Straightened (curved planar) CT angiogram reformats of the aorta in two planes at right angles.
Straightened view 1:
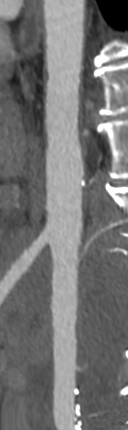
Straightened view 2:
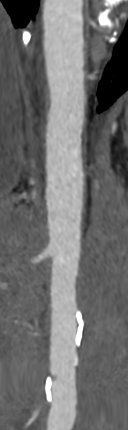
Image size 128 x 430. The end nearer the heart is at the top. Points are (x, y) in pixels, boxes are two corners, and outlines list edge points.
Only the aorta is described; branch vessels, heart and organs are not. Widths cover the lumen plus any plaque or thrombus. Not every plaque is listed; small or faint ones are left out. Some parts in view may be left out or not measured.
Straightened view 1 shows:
Aorta from the descending thoracic part to the abdominal part outline (44, 0) (83, 0) (79, 68) (85, 119) (82, 179) (86, 184) (79, 190) (73, 325) (73, 379) (78, 395) (72, 402) (78, 404) (77, 418) (82, 424) (75, 429) (58, 429) (54, 414) (54, 259) (45, 240) (49, 213) (42, 155) (46, 131) (42, 85) (50, 78): single lumen, without aneurysm or stenosis. Non-calcified plaque or thrombus: (46, 146); outline (80, 81) (83, 90) (83, 111) (80, 116) (85, 119) (82, 122) (84, 130) (82, 148) (79, 146) (76, 130) (79, 108) (77, 92). Calcified plaque: (76, 391); (77, 426); (82, 183).
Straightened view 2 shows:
Aorta from the descending thoracic part to the abdominal part outline (46, 0) (82, 3) (85, 172) (73, 287) (75, 307) (82, 318) (78, 327) (83, 329) (74, 348) (75, 414) (69, 429) (48, 427) (52, 403) (45, 389) (45, 382) (57, 379) (50, 356) (54, 257) (48, 251) (51, 234) (45, 206): no aneurysm, dissection or stenosis. Non-calcified plaque or thrombus: (48, 94). Calcified plaque: (48, 384); (79, 317); (80, 329).
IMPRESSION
No aneurysm, dissection or stenosis here. Atherosclerosis, with calcified and non-calcified wall material.